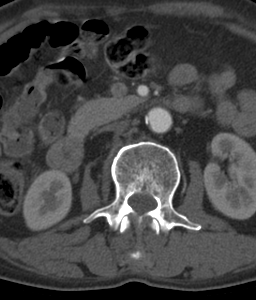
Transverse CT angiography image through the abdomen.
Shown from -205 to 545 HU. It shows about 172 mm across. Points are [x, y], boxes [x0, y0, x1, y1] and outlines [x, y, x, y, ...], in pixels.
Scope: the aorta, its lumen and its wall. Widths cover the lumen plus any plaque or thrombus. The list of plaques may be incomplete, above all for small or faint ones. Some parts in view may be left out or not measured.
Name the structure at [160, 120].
Contrast-filled lumen of the abdominal aorta.
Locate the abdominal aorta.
Outline [156, 107, 165, 109, 171, 118, 169, 127, 160, 133, 151, 131, 145, 122, 147, 113].
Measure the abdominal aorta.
Diameter about 18 mm.
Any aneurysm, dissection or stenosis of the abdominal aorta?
No aneurysm, dissection or stenosis.
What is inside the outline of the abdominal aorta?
Contrast-filled lumen: outline [157, 108, 167, 112, 170, 117, 170, 124, 163, 131, 154, 130, 150, 123, 149, 112], near 290 HU. Non-calcified plaque or thrombus: [149, 126], on the right posterior side, near 70 HU.